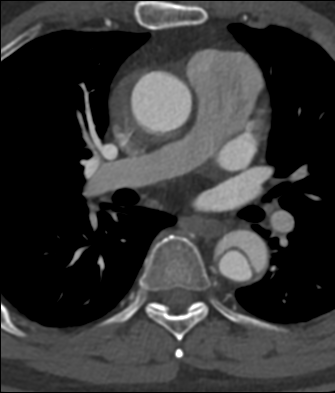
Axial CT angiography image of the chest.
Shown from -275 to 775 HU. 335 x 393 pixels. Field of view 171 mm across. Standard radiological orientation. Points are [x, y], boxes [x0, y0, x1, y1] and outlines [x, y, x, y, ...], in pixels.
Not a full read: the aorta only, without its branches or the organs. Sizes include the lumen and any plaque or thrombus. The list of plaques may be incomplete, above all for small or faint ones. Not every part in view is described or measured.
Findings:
Descending aorta [215, 231, 266, 281]: dissected, with a true and a false lumen, measuring 27 by 26 mm. True lumen: outline [232, 250, 252, 264, 252, 275, 245, 281, 235, 281, 219, 270, 220, 258], along the right posterior wall, about 420 HU. False lumen: outline [234, 231, 252, 232, 264, 243, 266, 265, 260, 271, 254, 270, 253, 262, 250, 262, 248, 256, 236, 245, 232, 245, 216, 256, 215, 250, 219, 241, 226, 234], on the left anterior side, near 340 HU.
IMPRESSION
Dissection of the descending aorta.